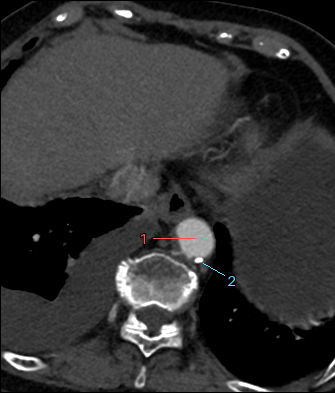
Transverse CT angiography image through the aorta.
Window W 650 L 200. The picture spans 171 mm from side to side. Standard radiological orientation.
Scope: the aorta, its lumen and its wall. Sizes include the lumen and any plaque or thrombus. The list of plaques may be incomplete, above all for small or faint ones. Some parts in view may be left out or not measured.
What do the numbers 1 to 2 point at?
1. Lumen of the aorta.
2. Calcified plaque in the aorta.
No aneurysm, dissection or stenosis here. Atherosclerosis, with calcified plaque.